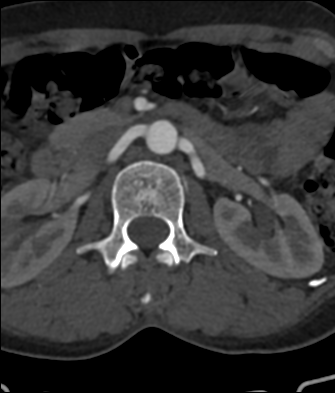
CT angiography of the abdomen, axial slice.
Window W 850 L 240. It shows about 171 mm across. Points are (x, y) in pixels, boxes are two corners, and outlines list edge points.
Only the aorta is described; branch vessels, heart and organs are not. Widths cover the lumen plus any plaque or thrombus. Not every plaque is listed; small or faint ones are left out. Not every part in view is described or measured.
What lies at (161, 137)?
Patent lumen of the abdominal aorta.
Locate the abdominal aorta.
(143, 121)-(180, 152).
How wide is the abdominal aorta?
19 x 16 mm.
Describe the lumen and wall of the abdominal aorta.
Patent lumen: near 380 HU.
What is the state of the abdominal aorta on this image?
Unremarkable.